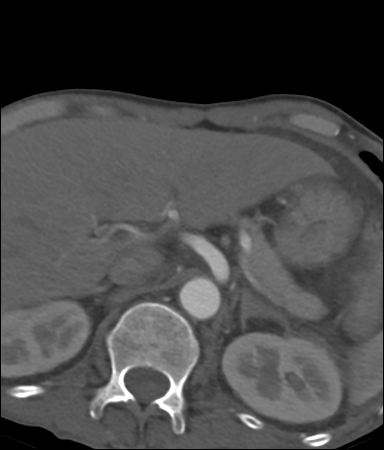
CT angiography of the aorta, axial slice.
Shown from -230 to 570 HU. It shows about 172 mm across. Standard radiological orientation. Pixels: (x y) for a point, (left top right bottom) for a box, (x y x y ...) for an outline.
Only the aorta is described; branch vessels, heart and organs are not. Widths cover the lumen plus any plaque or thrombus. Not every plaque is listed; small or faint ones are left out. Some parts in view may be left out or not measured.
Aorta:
Aorta outline (194 279 206 279 218 291 218 306 207 317 191 314 182 304 182 289): single lumen, without aneurysm or stenosis, measuring 18 by 16 mm.
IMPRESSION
No aneurysm, dissection or stenosis here.